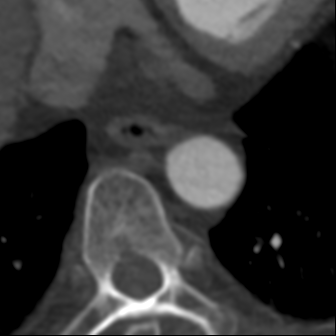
CT angiogram of the chest, axial slice.
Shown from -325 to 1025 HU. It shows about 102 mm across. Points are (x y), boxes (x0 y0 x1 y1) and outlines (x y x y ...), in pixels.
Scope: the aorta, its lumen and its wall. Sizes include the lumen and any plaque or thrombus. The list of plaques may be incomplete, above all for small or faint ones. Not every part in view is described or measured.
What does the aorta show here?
Descending thoracic aorta (165 136 242 206): single lumen, without aneurysm or stenosis, 24 x 21 mm.